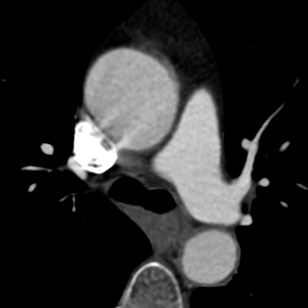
Axial CT angiogram image of the chest.
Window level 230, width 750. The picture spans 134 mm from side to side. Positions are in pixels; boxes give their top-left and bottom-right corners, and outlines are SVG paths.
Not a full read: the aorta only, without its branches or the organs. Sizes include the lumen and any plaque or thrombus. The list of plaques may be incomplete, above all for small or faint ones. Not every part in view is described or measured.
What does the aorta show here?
Ascending aorta outline M115 50L139 51L150 56L167 70L176 83L175 113L170 127L157 143L143 149H117L92 124L91 110L86 104V81L92 67L100 57Z: mild dilatation, diameter about 42 mm.
Descending thoracic aorta outline M206 231L225 233L235 244L233 267L225 277L213 283L193 280L183 270L186 243Z: single lumen, without aneurysm or stenosis, about 23 mm across.